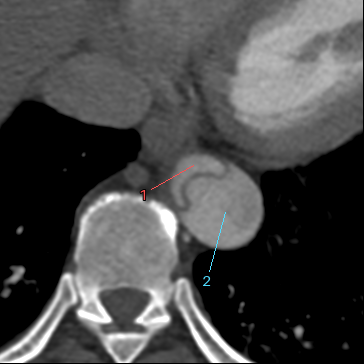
CT angiogram of the chest, axial slice.
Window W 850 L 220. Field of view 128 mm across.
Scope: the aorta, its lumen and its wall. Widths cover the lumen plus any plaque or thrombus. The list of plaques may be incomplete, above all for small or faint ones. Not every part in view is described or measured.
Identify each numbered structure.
1. True lumen of the descending thoracic aorta.
2. False lumen of the descending thoracic aorta.
Dissection of the descending thoracic aorta.